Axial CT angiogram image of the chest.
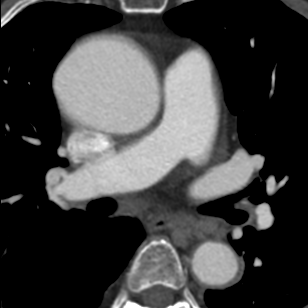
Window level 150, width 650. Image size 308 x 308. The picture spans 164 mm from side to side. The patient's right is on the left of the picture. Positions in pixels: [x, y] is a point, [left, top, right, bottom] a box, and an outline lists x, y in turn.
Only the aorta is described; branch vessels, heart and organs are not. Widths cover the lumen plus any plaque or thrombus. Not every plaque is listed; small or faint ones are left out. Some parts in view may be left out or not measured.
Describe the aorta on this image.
Ascending aorta: [54, 38, 158, 131]
- finding: aneurysmal
- size: short axis about 49 mm (oblique cut)
Descending aorta: [193, 243, 242, 285]
- finding: no aneurysm, dissection or stenosis
- size: 27 x 22 mm
- non-calcified wall material: outline [233, 251, 238, 253, 242, 261, 242, 271, 236, 281, 227, 285, 226, 282, 234, 276, 238, 268], along the left wall